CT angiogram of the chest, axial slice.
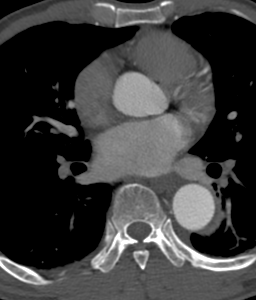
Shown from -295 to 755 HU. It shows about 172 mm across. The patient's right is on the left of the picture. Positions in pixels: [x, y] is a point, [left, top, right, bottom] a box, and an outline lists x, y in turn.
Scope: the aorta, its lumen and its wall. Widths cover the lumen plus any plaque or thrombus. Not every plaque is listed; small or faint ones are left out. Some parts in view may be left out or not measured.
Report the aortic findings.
Descending thoracic aorta: [174, 185, 213, 228]
- finding: single lumen, without aneurysm or stenosis
- size: diameter about 28 mm
- lumen: near 440 HU